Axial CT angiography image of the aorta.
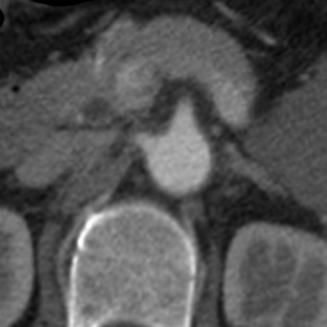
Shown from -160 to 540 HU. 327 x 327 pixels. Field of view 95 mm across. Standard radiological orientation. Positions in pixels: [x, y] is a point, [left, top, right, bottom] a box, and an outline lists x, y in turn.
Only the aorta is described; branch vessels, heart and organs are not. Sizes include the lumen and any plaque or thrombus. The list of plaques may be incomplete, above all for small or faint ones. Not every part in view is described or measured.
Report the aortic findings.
Aorta: [149, 129, 208, 190]
- finding: single lumen, without aneurysm or stenosis
- size: 18 x 18 mm
- patent lumen: near 290 HU